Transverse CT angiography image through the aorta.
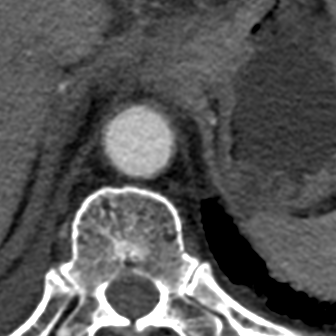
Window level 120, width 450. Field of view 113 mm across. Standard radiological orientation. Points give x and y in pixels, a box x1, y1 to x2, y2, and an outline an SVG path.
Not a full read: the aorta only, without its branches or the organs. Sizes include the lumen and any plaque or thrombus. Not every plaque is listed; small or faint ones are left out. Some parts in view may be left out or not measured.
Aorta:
Aorta x1=108 y1=107 x2=169 y2=174: not aneurysmal, dissected or narrowed, 22 x 21 mm.
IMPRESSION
No aneurysm, dissection or stenosis here.